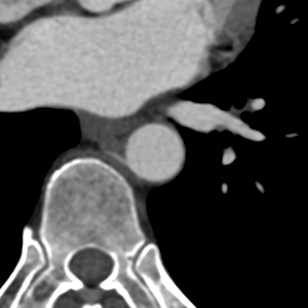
CT angiography of the chest, axial slice.
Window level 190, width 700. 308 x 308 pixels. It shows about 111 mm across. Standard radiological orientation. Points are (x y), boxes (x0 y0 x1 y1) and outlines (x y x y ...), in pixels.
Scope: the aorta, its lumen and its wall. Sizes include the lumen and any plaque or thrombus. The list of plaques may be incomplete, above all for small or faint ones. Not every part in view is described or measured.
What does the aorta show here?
Descending aorta (127 125 181 180): unremarkable, 21 x 20 mm. Patent lumen: about 310 HU.